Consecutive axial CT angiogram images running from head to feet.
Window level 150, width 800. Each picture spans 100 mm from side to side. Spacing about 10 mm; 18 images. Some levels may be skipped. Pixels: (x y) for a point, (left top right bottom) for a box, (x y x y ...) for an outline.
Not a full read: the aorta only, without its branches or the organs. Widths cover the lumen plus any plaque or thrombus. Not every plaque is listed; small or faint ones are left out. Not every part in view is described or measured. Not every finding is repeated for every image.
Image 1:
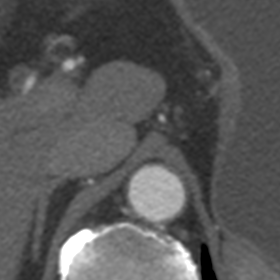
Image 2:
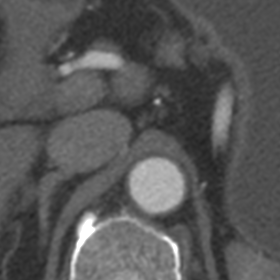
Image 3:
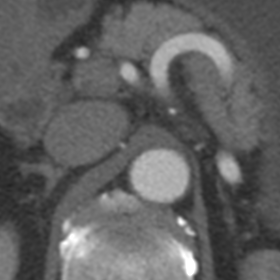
Image 3. Aorta (132 150 186 198): not aneurysmal, dissected or narrowed, measuring 20 by 18 mm.
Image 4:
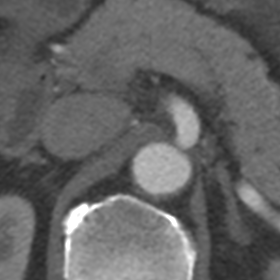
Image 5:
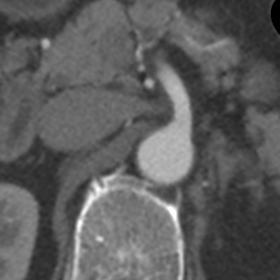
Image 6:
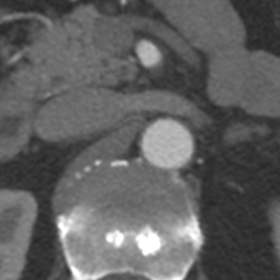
Image 6. Abdominal aorta (144 120 192 166): no aneurysm, dissection or stenosis, 18 x 17 mm.
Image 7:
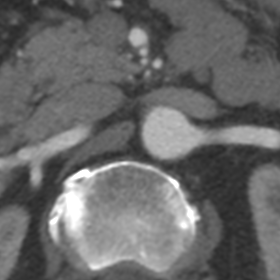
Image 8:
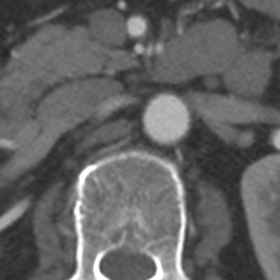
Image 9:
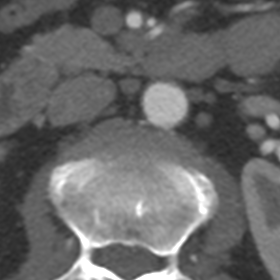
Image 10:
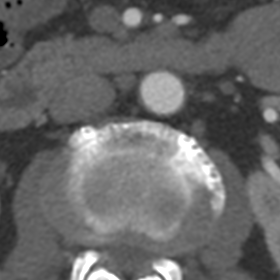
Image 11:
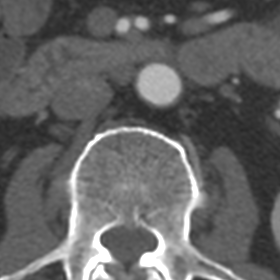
Image 11. Abdominal aorta (140 66 178 102): no aneurysm, dissection or stenosis, 15 x 13 mm.
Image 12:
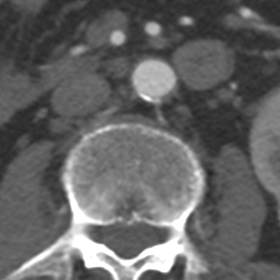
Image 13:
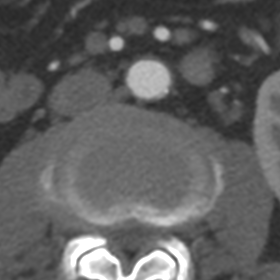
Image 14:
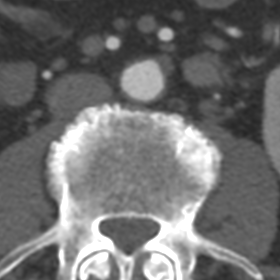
Image 14. Abdominal aorta (123 62 162 99): not aneurysmal, dissected or narrowed, 14 x 13 mm.
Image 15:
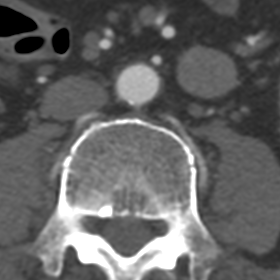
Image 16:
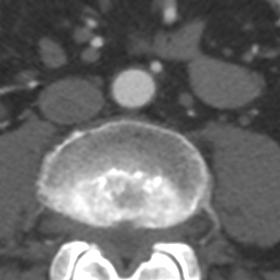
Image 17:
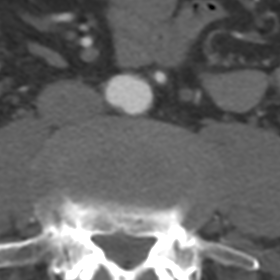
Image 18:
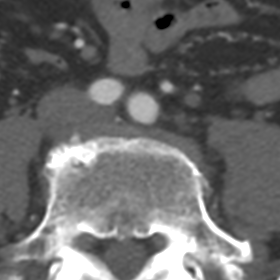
Image 16. Abdominal aorta (116 70 152 104): no aneurysm, dissection or stenosis, about 13 mm across.
Impression:
No aneurysm, dissection or stenosis on these images. Atherosclerosis, with calcified plaque.